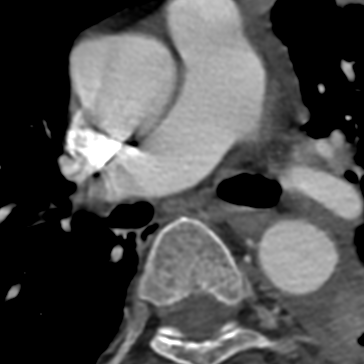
Transverse CT angiography image through the chest.
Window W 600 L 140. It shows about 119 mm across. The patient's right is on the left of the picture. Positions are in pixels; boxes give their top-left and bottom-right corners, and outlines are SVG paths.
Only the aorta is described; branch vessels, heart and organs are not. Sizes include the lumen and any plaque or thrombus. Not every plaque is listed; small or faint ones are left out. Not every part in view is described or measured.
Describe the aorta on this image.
Ascending aorta x1=72 y1=35 x2=175 y2=140: not aneurysmal, dissected or narrowed, diameter about 34 mm.
Descending aorta x1=258 y1=219 x2=337 y2=294: no aneurysm, dissection or stenosis, about 25 mm across.